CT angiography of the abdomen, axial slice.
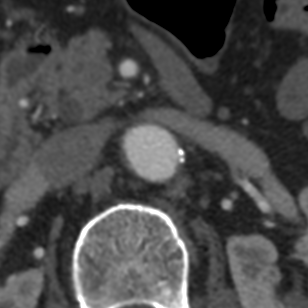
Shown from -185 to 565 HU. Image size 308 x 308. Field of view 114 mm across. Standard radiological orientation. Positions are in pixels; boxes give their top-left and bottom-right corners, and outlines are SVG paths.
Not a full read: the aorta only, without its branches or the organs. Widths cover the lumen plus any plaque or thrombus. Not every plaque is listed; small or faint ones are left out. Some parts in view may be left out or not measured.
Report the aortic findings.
Abdominal aorta outline M138 126H158L184 152V161L167 178L151 180L132 167L125 149V137Z: single lumen, without aneurysm or stenosis, measuring 23 by 19 mm. Calcified plaque: (x=180, y=152), along the left wall.